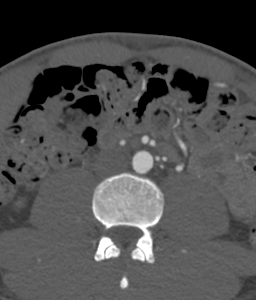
Axial CT angiogram image of the abdomen.
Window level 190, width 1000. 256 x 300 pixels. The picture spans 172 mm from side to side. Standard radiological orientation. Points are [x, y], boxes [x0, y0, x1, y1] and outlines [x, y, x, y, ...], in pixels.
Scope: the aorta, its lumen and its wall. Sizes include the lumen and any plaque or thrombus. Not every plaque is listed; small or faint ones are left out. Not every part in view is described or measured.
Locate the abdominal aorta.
[133, 151, 152, 173].
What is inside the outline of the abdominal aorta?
Contrast-filled lumen: near 420 HU.
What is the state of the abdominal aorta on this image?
Unremarkable.
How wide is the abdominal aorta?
Measuring 16 by 13 mm.